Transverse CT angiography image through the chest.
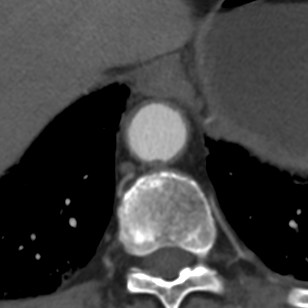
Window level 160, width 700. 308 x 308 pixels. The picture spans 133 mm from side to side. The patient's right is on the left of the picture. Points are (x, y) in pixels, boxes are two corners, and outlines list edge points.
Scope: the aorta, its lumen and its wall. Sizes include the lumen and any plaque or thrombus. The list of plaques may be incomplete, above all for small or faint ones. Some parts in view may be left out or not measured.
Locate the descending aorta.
(123, 100)-(185, 163).
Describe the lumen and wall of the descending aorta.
Contrast-filled lumen: outline (151, 103) (161, 103) (176, 111) (185, 128) (182, 146) (165, 161) (160, 158) (143, 160) (129, 143) (130, 124) (137, 113). Non-calcified wall material: (129, 118), along the right anterior wall, about 40 HU.
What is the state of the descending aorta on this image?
Not aneurysmal, dissected or narrowed.
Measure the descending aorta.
Diameter about 28 mm.